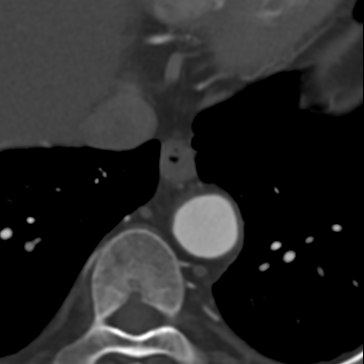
Transverse CT angiography image through the chest.
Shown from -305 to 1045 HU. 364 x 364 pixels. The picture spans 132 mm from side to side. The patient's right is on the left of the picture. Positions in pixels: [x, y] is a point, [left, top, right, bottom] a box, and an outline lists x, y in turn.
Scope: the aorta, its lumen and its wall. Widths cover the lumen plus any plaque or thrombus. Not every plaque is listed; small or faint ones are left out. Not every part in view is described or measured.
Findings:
Descending thoracic aorta [173, 195, 237, 255]: not aneurysmal, dissected or narrowed, diameter about 23 mm.
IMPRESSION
No aneurysm, dissection or stenosis here.